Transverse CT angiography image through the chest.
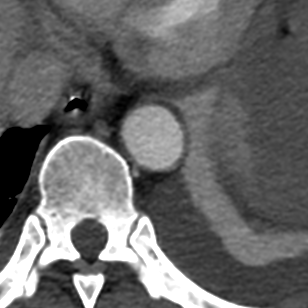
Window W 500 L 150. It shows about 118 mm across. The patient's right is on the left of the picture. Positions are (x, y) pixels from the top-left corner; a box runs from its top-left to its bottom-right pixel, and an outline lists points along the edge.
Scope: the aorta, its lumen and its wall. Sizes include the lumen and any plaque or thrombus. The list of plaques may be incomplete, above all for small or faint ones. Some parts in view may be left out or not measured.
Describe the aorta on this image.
Descending aorta: (123, 107)-(182, 167)
- finding: single lumen, without aneurysm or stenosis
- size: measuring 25 by 22 mm